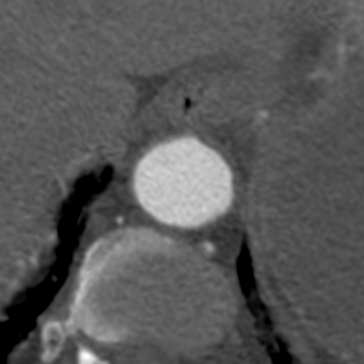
Transverse CT angiography image through the aorta.
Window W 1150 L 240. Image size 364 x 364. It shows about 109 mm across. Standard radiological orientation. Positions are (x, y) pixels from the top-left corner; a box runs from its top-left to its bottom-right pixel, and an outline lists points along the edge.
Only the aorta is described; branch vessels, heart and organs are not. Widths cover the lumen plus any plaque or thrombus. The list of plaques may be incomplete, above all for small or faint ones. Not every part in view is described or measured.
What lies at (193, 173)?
Patent lumen of the aorta.
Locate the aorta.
Outline (182, 135) (192, 135) (213, 149) (231, 172) (231, 204) (213, 220) (197, 227) (177, 227) (157, 220) (143, 209) (134, 193) (138, 161) (159, 142).
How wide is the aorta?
About 28 mm across.
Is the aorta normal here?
No aneurysm, dissection or stenosis.
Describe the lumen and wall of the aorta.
Patent lumen: about 530 HU.